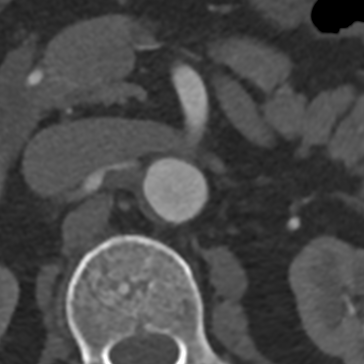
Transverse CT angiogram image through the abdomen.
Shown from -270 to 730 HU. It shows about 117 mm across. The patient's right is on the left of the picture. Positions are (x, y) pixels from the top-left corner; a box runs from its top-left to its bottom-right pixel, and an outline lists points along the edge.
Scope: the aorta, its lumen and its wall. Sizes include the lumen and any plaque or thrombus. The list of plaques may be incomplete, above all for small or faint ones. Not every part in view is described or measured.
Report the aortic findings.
Abdominal aorta (141, 158)-(206, 221): not aneurysmal, dissected or narrowed, diameter about 21 mm. Patent lumen: about 280 HU.